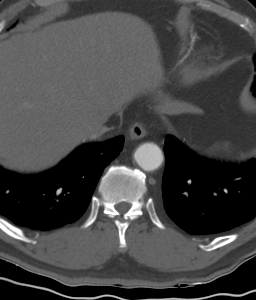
Axial CT angiogram image of the chest.
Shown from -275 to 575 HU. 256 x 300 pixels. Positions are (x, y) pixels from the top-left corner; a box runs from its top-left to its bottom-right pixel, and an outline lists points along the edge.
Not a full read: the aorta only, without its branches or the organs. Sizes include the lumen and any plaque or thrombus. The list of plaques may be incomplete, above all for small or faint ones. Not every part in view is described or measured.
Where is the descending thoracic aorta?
Outline (144, 144) (155, 145) (160, 150) (161, 161) (153, 169) (144, 169) (135, 158) (136, 151).
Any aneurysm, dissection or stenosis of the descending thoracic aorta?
Single lumen, without aneurysm or stenosis.
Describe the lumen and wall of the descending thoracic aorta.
Lumen: about 340 HU.